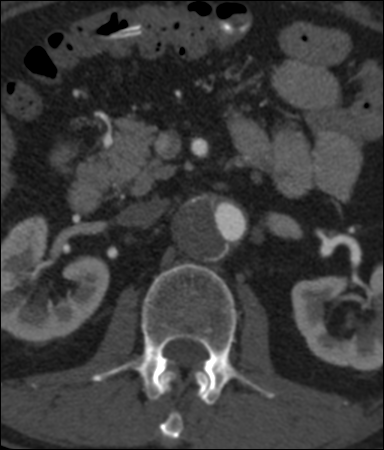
Transverse CT angiogram image through the abdomen.
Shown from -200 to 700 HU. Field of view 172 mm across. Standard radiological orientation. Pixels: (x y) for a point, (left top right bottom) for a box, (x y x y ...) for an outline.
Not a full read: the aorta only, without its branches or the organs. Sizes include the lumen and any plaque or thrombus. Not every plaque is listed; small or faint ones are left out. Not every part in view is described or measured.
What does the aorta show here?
Abdominal aorta: outline (201 194 223 197 240 211 245 222 245 228 234 247 215 260 192 257 180 246 174 233 174 221 180 207 187 200)
- finding: dissected, with a true and a false lumen
- size: about 30 mm across
- true lumen: outline (222 203 231 204 243 217 245 228 237 239 225 239 218 229 215 213 218 205), along the left wall
- false lumen: outline (201 194 214 194 217 200 219 197 224 198 224 201 216 206 213 214 216 228 225 240 224 249 219 254 203 260 188 254 177 242 174 233 174 221 180 207 184 203 198 203), along the right wall, near 30 HU